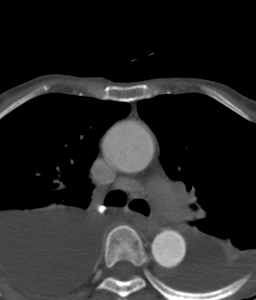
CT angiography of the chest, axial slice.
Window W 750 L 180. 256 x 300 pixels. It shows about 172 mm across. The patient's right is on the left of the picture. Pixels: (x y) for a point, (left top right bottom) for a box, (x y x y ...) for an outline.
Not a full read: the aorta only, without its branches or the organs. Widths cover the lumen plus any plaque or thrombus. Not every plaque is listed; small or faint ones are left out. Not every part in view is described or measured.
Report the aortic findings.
Ascending aorta: (103 121 153 171)
- finding: not aneurysmal, dissected or narrowed
- size: 34 x 34 mm
- lumen: about 220 HU
Descending aorta: (152 229 185 267)
- finding: not aneurysmal, dissected or narrowed
- size: diameter about 24 mm